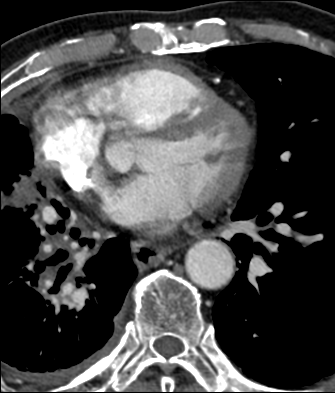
CT angiography of the chest, axial slice.
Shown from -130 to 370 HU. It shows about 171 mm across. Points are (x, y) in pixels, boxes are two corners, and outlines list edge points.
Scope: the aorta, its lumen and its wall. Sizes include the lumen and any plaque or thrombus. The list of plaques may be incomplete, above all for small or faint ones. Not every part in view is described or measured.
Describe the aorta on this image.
Descending aorta: outline (202, 240) (219, 242) (230, 253) (231, 275) (220, 286) (201, 286) (191, 279) (186, 270) (187, 252)
- finding: not aneurysmal, dissected or narrowed
- size: measuring 25 by 24 mm